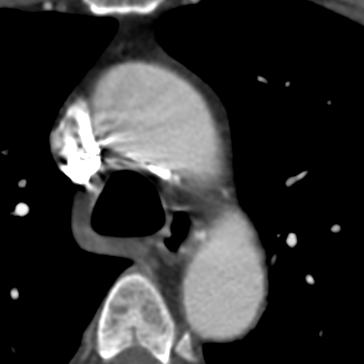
Transverse CT angiography image through the chest.
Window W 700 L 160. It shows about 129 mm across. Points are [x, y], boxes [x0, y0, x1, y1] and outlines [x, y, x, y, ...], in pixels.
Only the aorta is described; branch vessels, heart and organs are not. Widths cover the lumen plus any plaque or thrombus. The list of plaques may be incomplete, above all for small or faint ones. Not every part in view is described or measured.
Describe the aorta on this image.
[{"segment": "ascending aorta", "location": "outline [129, 64, 164, 69, 183, 81, 200, 98, 215, 132, 215, 170, 211, 174, 188, 172, 173, 176, 162, 163, 149, 164, 145, 168, 120, 168, 116, 164, 116, 151, 106, 143, 103, 134, 93, 130, 93, 117, 97, 111, 95, 96, 113, 69]", "finding": "slightly wide (borderline), with no dissection or stenosis", "size": "short axis about 35 mm (oblique cut)", "contrast-filled lumen": "about 300 HU"},
{"segment": "descending aorta", "location": "outline [225, 215, 238, 215, 249, 230, 249, 242, 257, 253, 262, 273, 262, 295, 255, 315, 239, 333, 205, 336, 188, 319, 184, 281, 203, 239]", "finding": "single lumen, without aneurysm or stenosis", "size": "about 27 mm wide, cut at a slant"}]